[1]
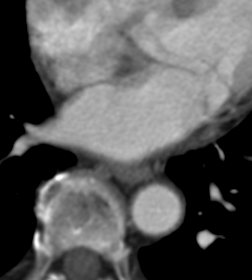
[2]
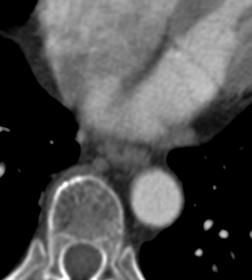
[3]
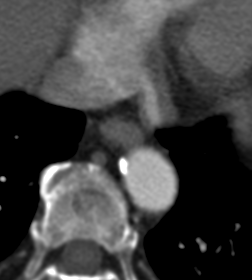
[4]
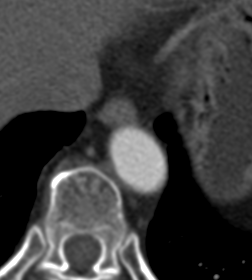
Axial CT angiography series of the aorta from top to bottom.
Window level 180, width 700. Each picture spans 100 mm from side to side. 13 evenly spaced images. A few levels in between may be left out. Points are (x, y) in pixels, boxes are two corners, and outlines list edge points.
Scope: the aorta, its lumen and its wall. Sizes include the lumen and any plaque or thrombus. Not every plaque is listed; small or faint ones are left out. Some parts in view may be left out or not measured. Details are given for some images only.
Image 1. Descending thoracic aorta (133, 186)-(179, 234): not aneurysmal, dissected or narrowed, 20 x 19 mm.
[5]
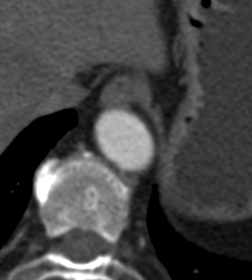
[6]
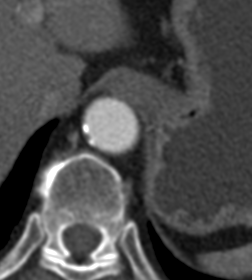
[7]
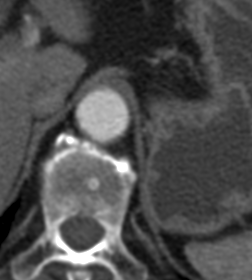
Image 5. Aorta (96, 110)-(152, 169): not aneurysmal, dissected or narrowed, short axis about 19 mm (oblique cut).
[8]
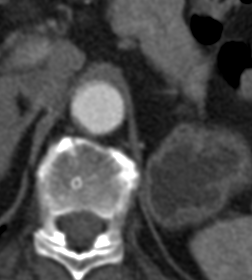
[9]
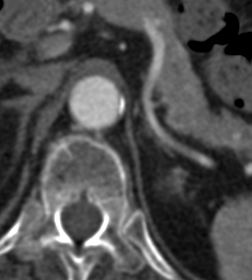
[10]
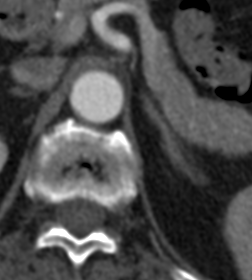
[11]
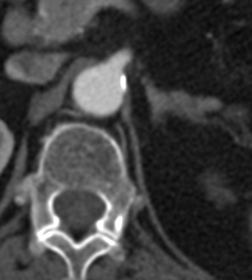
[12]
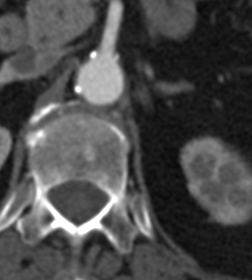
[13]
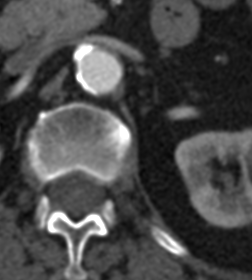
Image 12. Abdominal aorta (75, 50)-(122, 103): single lumen, without aneurysm or stenosis, 22 x 19 mm. Calcified plaque: (78, 89), along the right posterior wall; (93, 54), along the anterior wall.
Conclusion:
No aneurysm, dissection or stenosis on these images. Atherosclerosis, with aortic wall calcification.